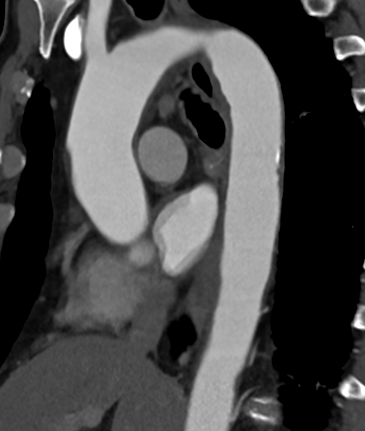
CT angiography, oblique sagittal view along the aortic arch.
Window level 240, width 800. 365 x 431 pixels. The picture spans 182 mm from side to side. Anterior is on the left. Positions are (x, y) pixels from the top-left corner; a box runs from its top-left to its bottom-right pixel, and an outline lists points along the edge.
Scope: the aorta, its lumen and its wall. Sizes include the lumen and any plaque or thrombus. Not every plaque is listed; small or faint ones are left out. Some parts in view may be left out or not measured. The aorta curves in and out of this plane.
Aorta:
Aorta from the ascending part to the diaphragm (68, 23)-(281, 430): not aneurysmal, dissected or narrowed, up to about 33 mm wide on this picture. Non-calcified plaque or thrombus: outline (204, 23) (221, 25) (225, 29) (207, 33) (203, 26). Wall calcification: (277, 156).
Impression:
No aneurysm, dissection or stenosis here. Atherosclerosis, with calcified plaque and non-calcified plaque or thrombus.